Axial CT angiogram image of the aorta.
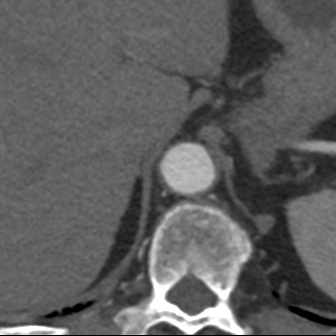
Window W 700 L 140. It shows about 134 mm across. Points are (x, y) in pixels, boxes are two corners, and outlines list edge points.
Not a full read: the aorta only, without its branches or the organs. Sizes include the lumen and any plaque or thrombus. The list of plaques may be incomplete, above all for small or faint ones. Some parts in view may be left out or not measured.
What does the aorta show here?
Aorta (162, 144)-(212, 192): single lumen, without aneurysm or stenosis, diameter about 20 mm. Contrast-filled lumen: about 280 HU.